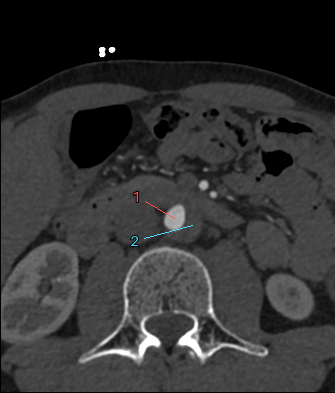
Transverse CT angiography image through the abdomen.
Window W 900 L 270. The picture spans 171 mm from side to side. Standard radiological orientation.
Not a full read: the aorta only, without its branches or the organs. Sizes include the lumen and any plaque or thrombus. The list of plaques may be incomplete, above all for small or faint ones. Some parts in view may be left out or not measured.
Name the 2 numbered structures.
1. True lumen of the abdominal aorta.
2. Non-calcified plaque or thrombus in the abdominal aorta.
Dissection of the abdominal aorta.